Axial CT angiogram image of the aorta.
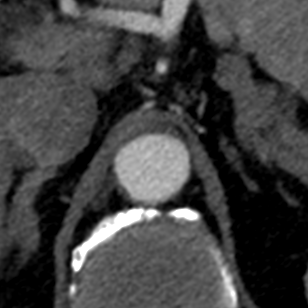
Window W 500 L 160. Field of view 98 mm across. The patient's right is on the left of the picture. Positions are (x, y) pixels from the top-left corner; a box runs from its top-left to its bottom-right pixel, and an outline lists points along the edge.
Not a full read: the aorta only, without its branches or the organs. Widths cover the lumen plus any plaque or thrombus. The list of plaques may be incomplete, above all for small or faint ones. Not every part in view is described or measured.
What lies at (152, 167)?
Patent lumen of the aorta.
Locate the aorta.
(114, 123)-(187, 203).
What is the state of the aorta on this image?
Single lumen, without aneurysm or stenosis.
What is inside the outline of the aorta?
Patent lumen: about 250 HU. Non-calcified wall material: (157, 128), along the anterior wall.
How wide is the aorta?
Diameter about 25 mm.